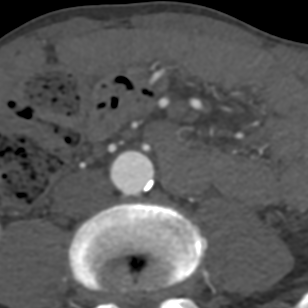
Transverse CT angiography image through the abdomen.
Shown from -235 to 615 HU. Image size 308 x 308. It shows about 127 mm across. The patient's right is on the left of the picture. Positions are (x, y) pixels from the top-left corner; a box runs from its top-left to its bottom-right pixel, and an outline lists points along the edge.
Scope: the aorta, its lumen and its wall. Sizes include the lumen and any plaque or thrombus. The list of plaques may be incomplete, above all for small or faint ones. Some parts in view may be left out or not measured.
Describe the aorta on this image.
Abdominal aorta outline (129, 150) (144, 155) (153, 169) (153, 182) (136, 195) (127, 195) (110, 177) (113, 162) (120, 154): single lumen, without aneurysm or stenosis, diameter about 18 mm. Wall calcification: (149, 185), along the left posterior wall.